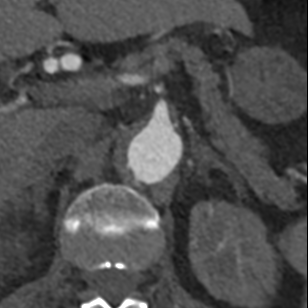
Transverse CT angiography image through the abdomen.
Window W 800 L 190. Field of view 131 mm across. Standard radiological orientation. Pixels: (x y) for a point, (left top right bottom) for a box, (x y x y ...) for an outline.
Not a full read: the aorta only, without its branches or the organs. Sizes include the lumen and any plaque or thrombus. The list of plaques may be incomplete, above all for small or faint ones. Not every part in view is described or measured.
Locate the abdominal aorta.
(114 121 181 183).
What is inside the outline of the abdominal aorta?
Lumen: outline (150 121 161 122 173 129 181 142 181 154 173 168 161 180 146 183 136 179 134 166 128 164 128 149 134 137). Non-calcified plaque or thrombus: outline (137 124 145 126 133 137 127 149 124 172 128 171 135 176 128 178 115 165 114 147 117 140), on the right side, near 60 HU.
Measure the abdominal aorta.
29 x 26 mm.
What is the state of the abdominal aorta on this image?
Mild dilatation; no dissection or stenosis.